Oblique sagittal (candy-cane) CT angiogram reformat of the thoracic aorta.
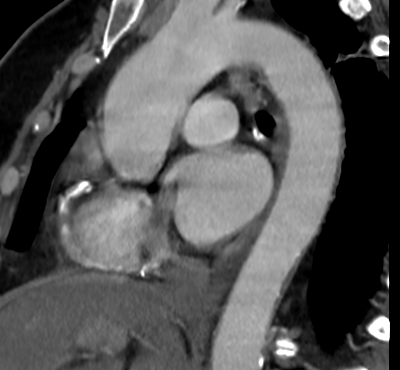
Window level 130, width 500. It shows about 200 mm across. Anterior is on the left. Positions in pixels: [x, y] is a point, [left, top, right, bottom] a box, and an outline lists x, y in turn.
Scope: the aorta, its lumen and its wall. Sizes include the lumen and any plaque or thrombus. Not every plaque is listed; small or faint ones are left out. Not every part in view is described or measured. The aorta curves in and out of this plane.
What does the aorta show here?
Aorta from the ascending part to the descending thoracic part outline [172, 16, 274, 26, 312, 54, 333, 89, 341, 162, 316, 230, 270, 312, 259, 369, 213, 369, 213, 349, 289, 156, 284, 104, 264, 69, 250, 61, 227, 65, 207, 80, 174, 124, 165, 165, 95, 165, 90, 153, 88, 141, 107, 133, 109, 87, 129, 51, 149, 44]: mildly dilated in the arch, greatest width here about 37 mm. Non-calcified wall material: outline [293, 265, 295, 269, 283, 289, 282, 281]. Calcified plaque: [261, 362].